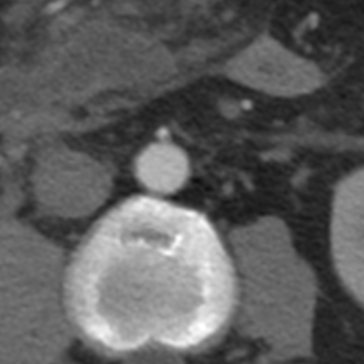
Transverse CT angiography image through the abdomen.
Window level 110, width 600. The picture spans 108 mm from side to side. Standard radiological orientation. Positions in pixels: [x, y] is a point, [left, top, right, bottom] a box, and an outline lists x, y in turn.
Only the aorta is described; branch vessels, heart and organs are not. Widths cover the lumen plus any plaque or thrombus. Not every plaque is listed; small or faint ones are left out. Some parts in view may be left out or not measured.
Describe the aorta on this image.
Abdominal aorta [136, 145, 185, 191]: normal, measuring 15 by 14 mm.